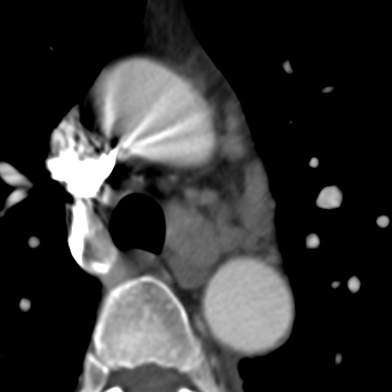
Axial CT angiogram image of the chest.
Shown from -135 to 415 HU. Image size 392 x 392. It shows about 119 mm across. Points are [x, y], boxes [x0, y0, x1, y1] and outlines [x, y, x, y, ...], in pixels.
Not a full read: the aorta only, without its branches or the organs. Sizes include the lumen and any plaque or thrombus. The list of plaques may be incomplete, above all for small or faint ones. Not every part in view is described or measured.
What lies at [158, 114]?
Lumen of the ascending aorta.
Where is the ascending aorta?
[103, 62, 213, 167].
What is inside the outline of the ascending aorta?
Lumen: near 250 HU.
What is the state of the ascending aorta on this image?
Single lumen, without aneurysm or stenosis.
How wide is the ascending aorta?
Short axis about 27 mm (oblique cut).
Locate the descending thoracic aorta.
[205, 261, 288, 348].
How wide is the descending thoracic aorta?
About 26 mm across.
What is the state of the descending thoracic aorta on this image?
Single lumen, without aneurysm or stenosis.
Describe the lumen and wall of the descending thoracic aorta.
Lumen: near 250 HU.